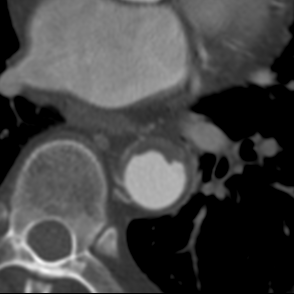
CT angiography of the chest, axial slice.
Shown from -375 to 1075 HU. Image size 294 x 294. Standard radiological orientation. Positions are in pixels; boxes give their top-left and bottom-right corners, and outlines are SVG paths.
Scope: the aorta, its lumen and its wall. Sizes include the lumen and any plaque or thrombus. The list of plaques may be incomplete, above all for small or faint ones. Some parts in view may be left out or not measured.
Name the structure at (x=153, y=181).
Patent lumen of the descending thoracic aorta.
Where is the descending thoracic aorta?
x1=124 y1=143 x2=187 y2=208.
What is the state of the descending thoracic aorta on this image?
Non-enhancing wall thickening beside the lumen.
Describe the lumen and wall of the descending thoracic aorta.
Patent lumen: outline M147 152H157L168 163L177 161L185 175L178 196L159 208H149L135 201L124 185L131 159Z, 80% of the cross-section, near 610 HU. Wall thickening: outline M149 143L171 145L180 152L185 163L168 162L157 151L140 153L139 149Z, along the anterior wall, near 50 HU.